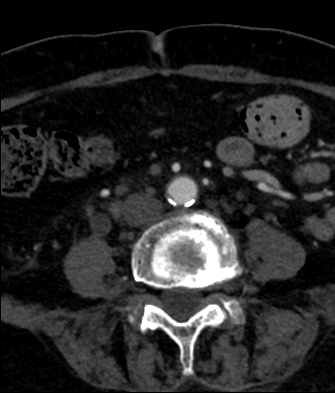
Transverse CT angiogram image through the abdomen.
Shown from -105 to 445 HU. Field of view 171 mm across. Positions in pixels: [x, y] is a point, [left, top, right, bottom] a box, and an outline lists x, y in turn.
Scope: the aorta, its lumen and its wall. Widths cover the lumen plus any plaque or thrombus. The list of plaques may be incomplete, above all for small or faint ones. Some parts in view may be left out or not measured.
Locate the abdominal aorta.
[166, 176, 198, 207].
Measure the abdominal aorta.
17 x 16 mm.
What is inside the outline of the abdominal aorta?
Lumen: outline [178, 177, 186, 177, 193, 181, 197, 190, 194, 198, 186, 202, 176, 202, 172, 198, 169, 194, 169, 185]. Calcified plaque: [171, 201], on the right posterior side; [190, 203], on the left posterior side.
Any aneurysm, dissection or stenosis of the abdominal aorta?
Single lumen, without aneurysm or stenosis.